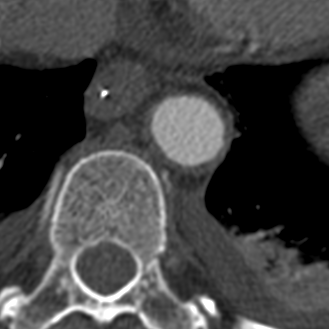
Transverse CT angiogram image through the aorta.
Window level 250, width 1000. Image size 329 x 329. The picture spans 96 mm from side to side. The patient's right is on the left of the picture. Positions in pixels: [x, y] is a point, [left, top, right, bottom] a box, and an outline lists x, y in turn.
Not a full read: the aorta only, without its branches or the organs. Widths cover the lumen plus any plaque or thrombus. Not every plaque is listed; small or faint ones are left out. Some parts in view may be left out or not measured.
Aorta:
Aorta outline [174, 97, 202, 99, 216, 111, 223, 125, 223, 144, 211, 158, 183, 165, 157, 143, 153, 115, 163, 101]: no aneurysm, dissection or stenosis, 22 x 19 mm. Patent lumen: near 380 HU.
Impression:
No aneurysm, dissection or stenosis here.